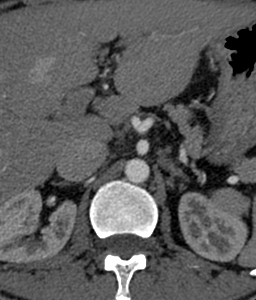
Axial CT angiography image of the abdomen.
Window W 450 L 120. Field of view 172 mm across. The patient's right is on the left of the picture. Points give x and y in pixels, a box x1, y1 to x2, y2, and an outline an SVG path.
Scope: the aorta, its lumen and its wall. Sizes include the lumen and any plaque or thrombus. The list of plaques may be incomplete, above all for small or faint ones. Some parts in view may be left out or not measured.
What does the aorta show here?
Abdominal aorta: x1=126 y1=160 x2=148 y2=182
- finding: normal
- size: diameter about 15 mm